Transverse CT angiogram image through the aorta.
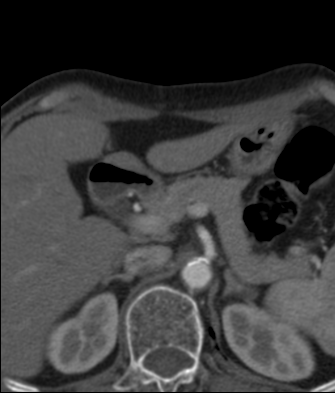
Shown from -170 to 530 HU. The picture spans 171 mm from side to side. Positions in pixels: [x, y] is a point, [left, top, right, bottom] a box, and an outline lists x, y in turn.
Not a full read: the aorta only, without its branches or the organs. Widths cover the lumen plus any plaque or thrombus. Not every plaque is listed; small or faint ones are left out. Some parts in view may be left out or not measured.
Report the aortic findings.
Aorta: [183, 255, 210, 286]
- finding: single lumen, without aneurysm or stenosis
- size: 17 x 14 mm
- lumen: outline [201, 261, 206, 263, 210, 277, 202, 286, 191, 286, 183, 277, 183, 270, 185, 268, 190, 270, 194, 266, 198, 267]
- calcified plaque: [190, 264], on the right anterior side